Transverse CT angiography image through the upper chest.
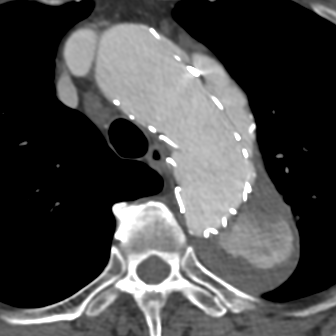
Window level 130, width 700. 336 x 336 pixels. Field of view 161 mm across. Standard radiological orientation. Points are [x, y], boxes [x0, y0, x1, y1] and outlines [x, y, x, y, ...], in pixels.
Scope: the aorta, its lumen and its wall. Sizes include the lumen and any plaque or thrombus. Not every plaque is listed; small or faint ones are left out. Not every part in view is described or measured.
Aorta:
Aortic arch outline [117, 24, 143, 24, 187, 54, 205, 55, 243, 95, 250, 117, 248, 132, 300, 236, 299, 257, 273, 290, 240, 290, 203, 266, 189, 240, 191, 220, 174, 175, 171, 138, 126, 114, 105, 95, 93, 74, 74, 74, 66, 64, 64, 47, 75, 31, 101, 33]: partly aneurysmal, cut lengthwise, about 48 mm wide. Contrast-filled lumen: [164, 95]. False lumen: outline [193, 54, 204, 55, 215, 61, 226, 74, 229, 84, 243, 95, 244, 103, 240, 107, 250, 119, 247, 131, 233, 122, 224, 108, 224, 103, 206, 82, 204, 72, 193, 65]; outline [237, 222, 248, 222, 257, 228, 257, 234, 268, 239, 272, 247, 277, 246, 282, 233, 289, 232, 292, 236, 289, 255, 269, 267, 257, 266, 238, 253, 234, 256, 220, 243, 220, 234, 226, 237, 232, 233]. Non-calcified plaque or thrombus: [263, 208]; [265, 250]. Bright stent struts ring the lumen.
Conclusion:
Aneurysm in part of the aortic arch.